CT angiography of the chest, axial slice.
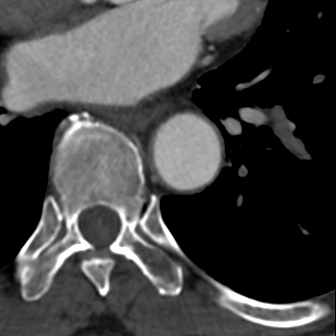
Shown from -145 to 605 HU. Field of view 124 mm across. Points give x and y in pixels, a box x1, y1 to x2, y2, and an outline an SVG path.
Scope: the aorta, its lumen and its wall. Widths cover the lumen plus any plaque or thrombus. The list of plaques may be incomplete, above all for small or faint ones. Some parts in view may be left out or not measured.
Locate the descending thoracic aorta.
Outline M178 114H192L206 121L213 128L221 149L215 174L193 189L171 187L154 164L156 132Z.
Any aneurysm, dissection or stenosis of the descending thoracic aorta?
Not aneurysmal, dissected or narrowed.
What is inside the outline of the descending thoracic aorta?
Contrast-filled lumen: near 350 HU.
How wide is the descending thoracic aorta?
28 x 25 mm.